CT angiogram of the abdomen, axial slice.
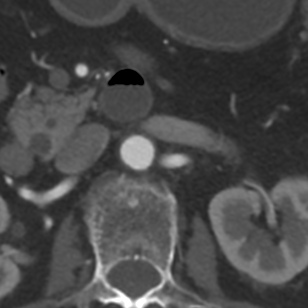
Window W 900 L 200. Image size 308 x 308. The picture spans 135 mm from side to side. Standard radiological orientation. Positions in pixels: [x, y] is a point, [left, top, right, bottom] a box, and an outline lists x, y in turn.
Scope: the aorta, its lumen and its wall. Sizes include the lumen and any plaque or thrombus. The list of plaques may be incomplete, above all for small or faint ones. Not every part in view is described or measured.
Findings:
Abdominal aorta [122, 137, 151, 168]: single lumen, without aneurysm or stenosis, diameter about 13 mm. Contrast-filled lumen: about 400 HU.
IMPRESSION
No aneurysm, dissection or stenosis here.